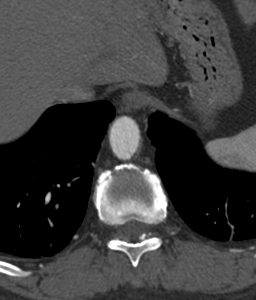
CT angiogram of the aorta, axial slice.
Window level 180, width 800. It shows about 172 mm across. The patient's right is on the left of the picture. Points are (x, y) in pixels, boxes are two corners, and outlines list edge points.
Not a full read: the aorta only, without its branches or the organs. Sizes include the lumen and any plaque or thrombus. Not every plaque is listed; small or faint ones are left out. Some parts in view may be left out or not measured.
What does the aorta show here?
Aorta (111, 118)-(140, 157): single lumen, without aneurysm or stenosis, about 20 mm wide, cut at a slant. Patent lumen: about 330 HU.